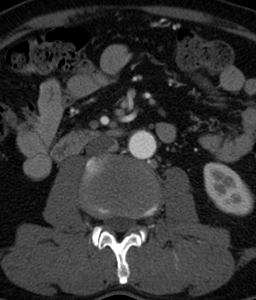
CT angiography of the abdomen, axial slice.
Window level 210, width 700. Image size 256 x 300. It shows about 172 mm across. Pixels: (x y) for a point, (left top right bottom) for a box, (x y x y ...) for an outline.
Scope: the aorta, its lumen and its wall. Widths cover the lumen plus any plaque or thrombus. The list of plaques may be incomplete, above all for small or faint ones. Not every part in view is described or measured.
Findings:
Abdominal aorta (129 131 155 158): single lumen, without aneurysm or stenosis, 18 x 18 mm. Patent lumen: about 340 HU.
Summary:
No aneurysm, dissection or stenosis here.